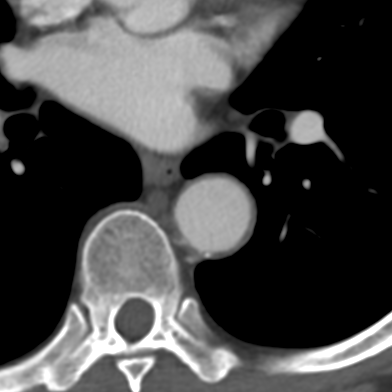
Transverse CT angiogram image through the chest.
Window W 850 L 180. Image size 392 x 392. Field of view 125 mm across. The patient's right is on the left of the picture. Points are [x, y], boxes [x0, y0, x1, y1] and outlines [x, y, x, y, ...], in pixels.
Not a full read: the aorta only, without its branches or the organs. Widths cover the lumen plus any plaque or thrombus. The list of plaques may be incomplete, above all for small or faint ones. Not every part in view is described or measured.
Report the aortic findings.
Descending aorta [177, 180, 247, 255]: single lumen, without aneurysm or stenosis, measuring 25 by 23 mm.